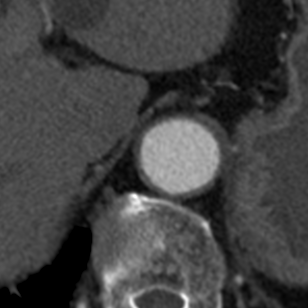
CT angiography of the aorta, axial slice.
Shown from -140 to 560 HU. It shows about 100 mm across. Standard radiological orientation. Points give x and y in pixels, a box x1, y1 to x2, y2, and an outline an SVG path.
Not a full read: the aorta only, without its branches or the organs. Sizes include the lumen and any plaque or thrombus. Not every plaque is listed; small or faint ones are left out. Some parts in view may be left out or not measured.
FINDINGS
Aorta outline M174 122L195 124L216 143V166L210 176L197 187L184 191L161 187L144 169L142 159L144 139L155 128Z: no aneurysm, dissection or stenosis, about 24 mm across.
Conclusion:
No aneurysm, dissection or stenosis here.